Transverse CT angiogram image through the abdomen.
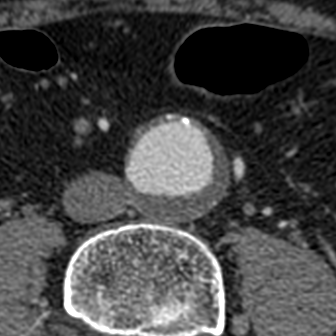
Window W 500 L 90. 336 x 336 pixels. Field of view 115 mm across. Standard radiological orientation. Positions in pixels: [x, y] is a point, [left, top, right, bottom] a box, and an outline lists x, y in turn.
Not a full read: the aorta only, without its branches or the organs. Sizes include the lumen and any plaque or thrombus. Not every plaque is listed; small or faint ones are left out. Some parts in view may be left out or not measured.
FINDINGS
Abdominal aorta [127, 115, 229, 220]: aneurysm, about 35 mm across. Contrast-filled lumen: outline [174, 119, 194, 125, 204, 133, 212, 155, 212, 181, 188, 196, 140, 192, 127, 176, 130, 151, 152, 127]. Non-calcified plaque or thrombus: outline [206, 132, 218, 139, 227, 156, 229, 176, 224, 193, 205, 212, 190, 218, 170, 220, 153, 214, 140, 203, 135, 191, 188, 197, 213, 182, 213, 155], on the left posterior side.
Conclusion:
Aneurysm of the abdominal aorta. Non-calcified plaque or thrombus.